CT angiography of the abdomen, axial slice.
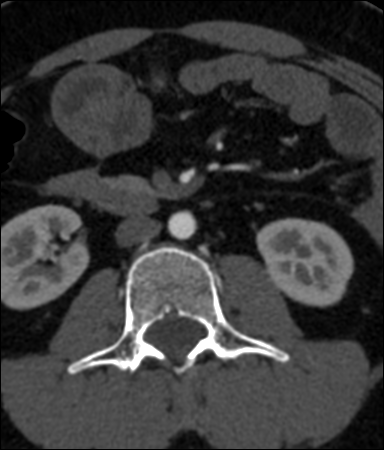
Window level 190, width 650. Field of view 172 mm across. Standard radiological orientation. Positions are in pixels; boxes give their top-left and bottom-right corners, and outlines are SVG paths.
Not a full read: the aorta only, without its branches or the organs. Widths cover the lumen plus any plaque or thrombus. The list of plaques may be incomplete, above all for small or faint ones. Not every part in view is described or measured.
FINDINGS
Abdominal aorta x1=170 y1=213 x2=194 y2=237: normal, measuring 12 by 11 mm. Patent lumen: near 320 HU.
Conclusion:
Normal aorta here.